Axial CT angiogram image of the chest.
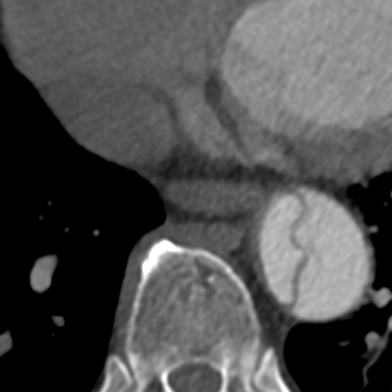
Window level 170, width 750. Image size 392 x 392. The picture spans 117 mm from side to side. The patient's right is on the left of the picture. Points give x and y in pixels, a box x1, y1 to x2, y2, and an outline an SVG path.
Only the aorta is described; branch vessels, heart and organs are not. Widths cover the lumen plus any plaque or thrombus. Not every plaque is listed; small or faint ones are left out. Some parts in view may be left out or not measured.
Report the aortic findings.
Descending thoracic aorta x1=260 y1=193 x2=366 y2=317: dissection, with two lumens, about 31 mm wide, cut at a slant. True lumen: (x=283, y=264), on the right side, about 320 HU. False lumen: outline M306 193L323 195L339 206L362 234L366 251L362 291L345 310L329 317H299L293 311L309 258L294 236L307 213Z, along the left wall, near 310 HU.